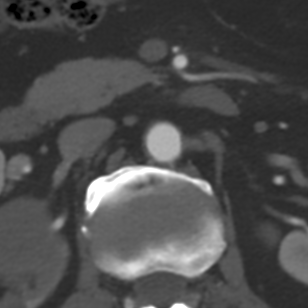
Axial CT angiography image of the abdomen.
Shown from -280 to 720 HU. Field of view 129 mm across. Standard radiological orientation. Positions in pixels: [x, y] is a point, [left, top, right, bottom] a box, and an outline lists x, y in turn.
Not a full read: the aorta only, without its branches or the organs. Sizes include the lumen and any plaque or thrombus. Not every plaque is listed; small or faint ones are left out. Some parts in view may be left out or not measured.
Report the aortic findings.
[{"segment": "abdominal aorta", "location": "outline [158, 123, 168, 123, 179, 133, 179, 154, 169, 162, 156, 160, 146, 145, 146, 135]", "finding": "not aneurysmal, dissected or narrowed", "size": "measuring 17 by 15 mm", "contrast-filled lumen": "about 410 HU"}]